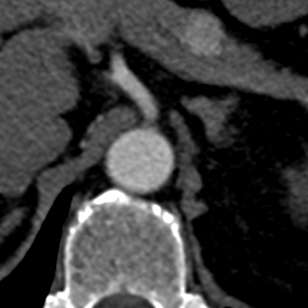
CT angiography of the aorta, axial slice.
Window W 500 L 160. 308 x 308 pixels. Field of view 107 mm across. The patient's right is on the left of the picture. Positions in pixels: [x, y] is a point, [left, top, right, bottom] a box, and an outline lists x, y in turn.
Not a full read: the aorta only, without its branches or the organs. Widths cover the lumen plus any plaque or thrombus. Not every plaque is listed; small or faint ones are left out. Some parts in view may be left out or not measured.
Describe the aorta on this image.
Aorta: [109, 130, 172, 190]
- finding: not aneurysmal, dissected or narrowed
- size: diameter about 22 mm
- lumen: near 230 HU